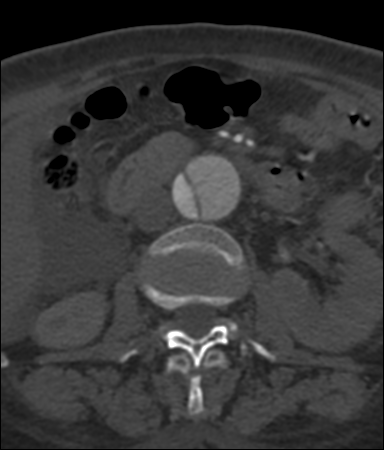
Axial CT angiogram image of the abdomen.
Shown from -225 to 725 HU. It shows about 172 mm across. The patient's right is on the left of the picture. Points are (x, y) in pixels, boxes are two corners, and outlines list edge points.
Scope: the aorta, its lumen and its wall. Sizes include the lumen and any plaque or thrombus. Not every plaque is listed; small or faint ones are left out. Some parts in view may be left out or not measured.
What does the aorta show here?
Abdominal aorta: (173, 156)-(239, 219)
- finding: dissection, with two lumens
- size: measuring 31 by 28 mm
- true lumen: (184, 198), on the right posterior side
- false lumen: outline (200, 156) (224, 158) (234, 168) (239, 179) (236, 203) (219, 218) (204, 219) (201, 204) (190, 186) (192, 182) (186, 173) (188, 163), on the left anterior side, near 220 HU